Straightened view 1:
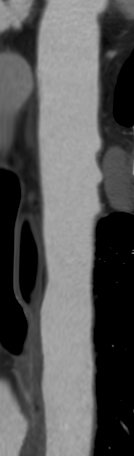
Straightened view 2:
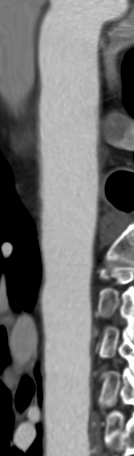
CT angiogram: the aorta straightened along its center line, two perpendicular views.
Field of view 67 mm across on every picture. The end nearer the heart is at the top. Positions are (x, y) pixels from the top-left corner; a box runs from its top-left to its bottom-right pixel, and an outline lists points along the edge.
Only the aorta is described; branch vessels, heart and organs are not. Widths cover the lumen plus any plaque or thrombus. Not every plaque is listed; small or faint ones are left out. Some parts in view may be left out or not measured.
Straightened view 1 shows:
Aorta from the ascending part to the descending thoracic part outline (46, 0) (107, 0) (105, 8) (97, 15) (96, 115) (101, 140) (95, 158) (102, 176) (96, 185) (99, 206) (93, 218) (89, 280) (93, 408) (88, 455) (45, 455) (47, 435) (41, 383) (44, 355) (40, 309) (48, 273) (42, 226) (44, 209) (36, 68) (40, 22): no aneurysm, dissection or stenosis, greatest width here about 31 mm.
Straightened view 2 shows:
Aorta from the ascending part to the descending thoracic part outline (50, 0) (84, 0) (90, 17) (100, 28) (96, 52) (97, 217) (89, 278) (88, 455) (45, 455) (45, 332) (41, 310) (45, 267) (41, 245) (43, 209) (38, 113) (42, 87) (38, 52) (40, 27) (51, 6): no aneurysm, dissection or stenosis, up to about 30 mm wide on this picture.
IMPRESSION
No aneurysm, dissection or stenosis here.